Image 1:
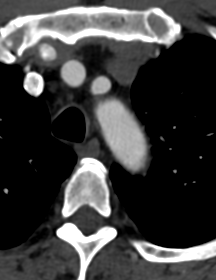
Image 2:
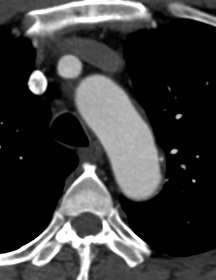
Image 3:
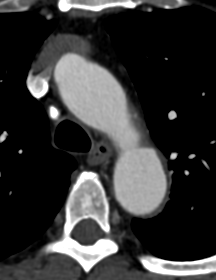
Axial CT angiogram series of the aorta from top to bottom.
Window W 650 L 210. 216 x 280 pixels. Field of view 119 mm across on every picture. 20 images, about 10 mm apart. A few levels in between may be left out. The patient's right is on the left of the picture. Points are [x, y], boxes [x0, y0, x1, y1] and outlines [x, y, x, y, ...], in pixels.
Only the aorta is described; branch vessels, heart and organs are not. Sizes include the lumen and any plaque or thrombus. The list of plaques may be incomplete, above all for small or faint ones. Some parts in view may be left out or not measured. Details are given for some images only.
Image 2. Aortic arch outline [93, 75, 104, 76, 112, 81, 128, 98, 137, 102, 146, 114, 147, 126, 153, 142, 164, 155, 166, 161, 163, 183, 159, 191, 151, 197, 132, 198, 121, 189, 116, 181, 107, 152, 77, 107, 75, 96, 79, 81]: not aneurysmal, dissected or narrowed, seen along its length, about 29 mm in width. Non-calcified plaque or thrombus: [140, 111]; [163, 167].
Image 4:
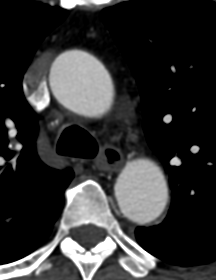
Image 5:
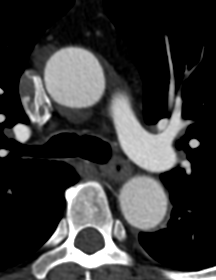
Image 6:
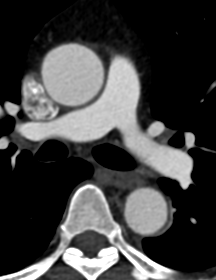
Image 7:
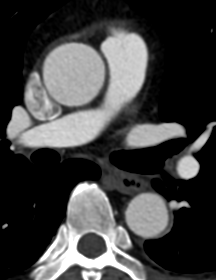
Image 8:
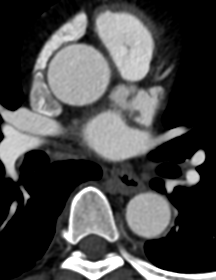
Image 5. Ascending aorta [45, 47, 104, 107]: no aneurysm, dissection or stenosis, about 34 mm across. Descending thoracic aorta [120, 176, 166, 228]: single lumen, without aneurysm or stenosis, measuring 30 by 26 mm.
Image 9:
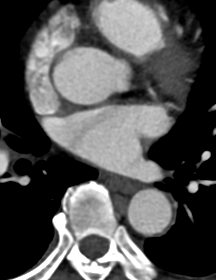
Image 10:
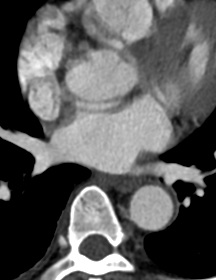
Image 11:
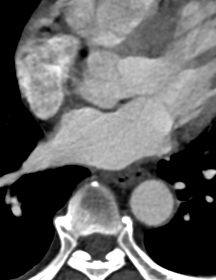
Image 9. Proximal ascending aorta [53, 47, 119, 103]: single lumen, without aneurysm or stenosis, diameter about 34 mm. Descending thoracic aorta [128, 189, 170, 234]: no aneurysm, dissection or stenosis, measuring 25 by 24 mm.
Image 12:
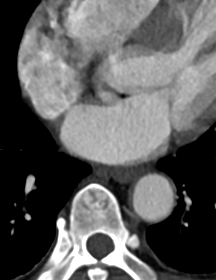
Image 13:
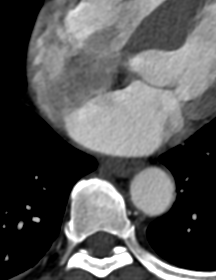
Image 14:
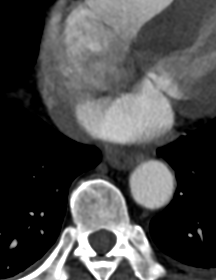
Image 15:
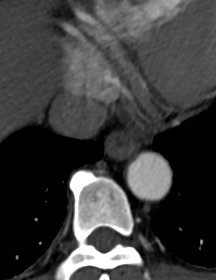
Image 14. Descending thoracic aorta [130, 160, 172, 208]: no aneurysm, dissection or stenosis, 27 x 24 mm.
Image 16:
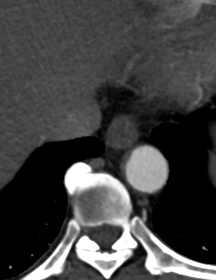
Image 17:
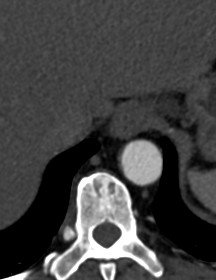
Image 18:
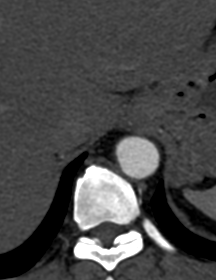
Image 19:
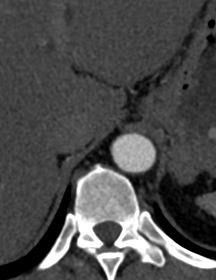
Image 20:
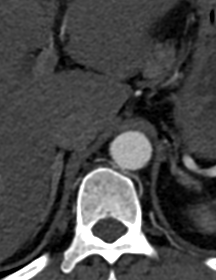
Image 19. Aorta [113, 135, 154, 171]: no aneurysm, dissection or stenosis, 24 x 20 mm.
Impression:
Borderline calibre of the proximal ascending aorta, seen on image 7. No dissection or stenosis on these images. Atherosclerosis, with non-calcified plaque or thrombus.